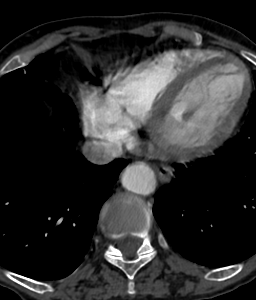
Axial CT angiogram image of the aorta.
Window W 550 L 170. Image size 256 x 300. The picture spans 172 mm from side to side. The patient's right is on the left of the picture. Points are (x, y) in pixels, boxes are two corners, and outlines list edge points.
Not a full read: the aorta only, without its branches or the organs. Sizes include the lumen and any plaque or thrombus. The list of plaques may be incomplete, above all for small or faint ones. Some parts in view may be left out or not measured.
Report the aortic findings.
Aorta: outline (134, 165) (144, 165) (152, 171) (153, 184) (152, 189) (148, 193) (132, 191) (123, 184) (122, 178) (126, 169)
- finding: single lumen, without aneurysm or stenosis
- size: diameter about 21 mm